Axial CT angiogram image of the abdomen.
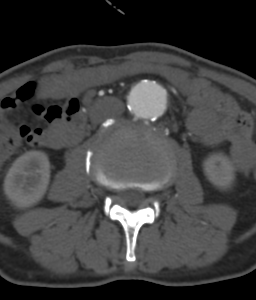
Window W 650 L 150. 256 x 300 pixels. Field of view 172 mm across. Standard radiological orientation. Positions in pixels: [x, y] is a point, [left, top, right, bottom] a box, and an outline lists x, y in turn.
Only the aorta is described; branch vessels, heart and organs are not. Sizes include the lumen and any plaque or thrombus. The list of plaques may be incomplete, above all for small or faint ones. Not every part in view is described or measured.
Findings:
Abdominal aorta [128, 81, 166, 118]: wider than usual, measuring 28 by 26 mm. Lumen: near 250 HU.
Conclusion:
Mild dilatation of the abdominal aorta.